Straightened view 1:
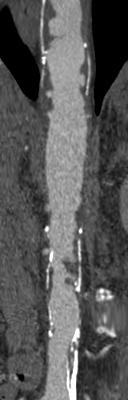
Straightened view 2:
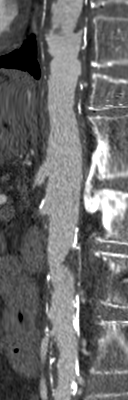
Straightened (curved planar) CT angiogram reformats of the aorta in two planes at right angles.
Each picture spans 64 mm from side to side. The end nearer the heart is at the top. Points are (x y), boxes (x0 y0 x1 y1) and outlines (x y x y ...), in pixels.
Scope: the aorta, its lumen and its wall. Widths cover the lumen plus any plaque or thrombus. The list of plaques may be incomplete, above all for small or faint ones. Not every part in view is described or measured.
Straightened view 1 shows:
Aorta from the descending thoracic part to the diaphragm: (39 0 90 148)
- finding: non-enhancing thickening of the wall that narrows the lumen
- size: up to about 24 mm wide on this picture
- contrast-filled lumen: outline (51 0 79 2 79 30 85 44 79 68 84 80 78 85 85 116 83 144 47 146 47 114 54 109 53 97 46 94 53 90 47 59 58 37 49 29 49 22 57 16)
- wall thickening: (49 12); (49 104); (84 9)
- wall calcification: (43 0); (43 61)
Abdominal aorta: (41 144 85 399)
- finding: single lumen, without aneurysm or stenosis
- size: up to about 18 mm wide on this picture
- contrast-filled lumen: outline (72 145 85 151 72 257 61 263 63 282 79 302 79 322 66 351 69 399 41 399 57 281 46 149)
- non-calcified wall material: (49 291); (69 281); outline (65 257 70 261 76 259 79 262 75 276 66 271 62 263)
- wall calcification: (50 333); (51 255); (51 323); (73 396); (78 288); (79 254)
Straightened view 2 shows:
Aorta from the descending thoracic part to the diaphragm: (39 0 89 148)
- finding: non-enhancing thickening of the wall that narrows the lumen
- size: greatest width here about 23 mm
- contrast-filled lumen: (64 67)
- wall thickening: (46 27); (81 56)
- wall calcification: (80 108); (84 38); (86 0)
Abdominal aorta: (35 144 82 399)
- finding: single lumen, without aneurysm or stenosis
- size: greatest width here about 18 mm
- contrast-filled lumen: (62 227)
- non-calcified wall material: (55 372); (70 260)
- wall calcification: (51 361); (75 240); (75 323)
IMPRESSION
Non-enhancing wall thickening of the descending aorta. Calcified plaque and non-calcified plaque or thrombus.